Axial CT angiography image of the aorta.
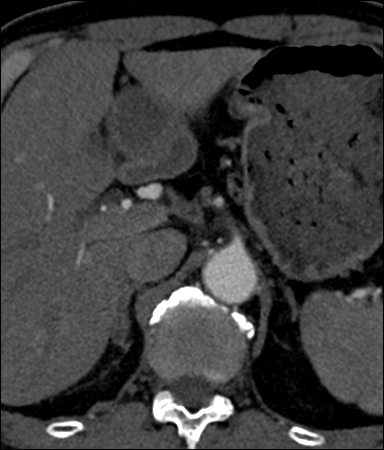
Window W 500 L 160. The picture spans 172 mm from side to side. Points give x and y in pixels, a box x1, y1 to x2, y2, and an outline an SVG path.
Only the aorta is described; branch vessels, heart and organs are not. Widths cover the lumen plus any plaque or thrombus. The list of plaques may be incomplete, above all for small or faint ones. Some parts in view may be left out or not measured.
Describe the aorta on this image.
Aorta: outline M227 246L248 252L257 266L255 286L240 302L219 299L204 282L207 261L219 249Z
- finding: single lumen, without aneurysm or stenosis
- size: diameter about 25 mm
- contrast-filled lumen: near 230 HU